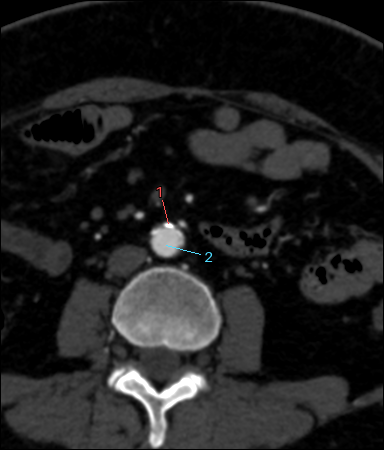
Axial CT angiogram image of the abdomen.
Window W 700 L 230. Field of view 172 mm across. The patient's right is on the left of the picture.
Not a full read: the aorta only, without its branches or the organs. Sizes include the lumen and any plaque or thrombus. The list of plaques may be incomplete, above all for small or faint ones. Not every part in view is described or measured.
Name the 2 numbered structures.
1. Calcified plaque in the abdominal aorta.
2. Lumen of the abdominal aorta.
No aneurysm, dissection or stenosis here. Atherosclerosis, with aortic wall calcification.